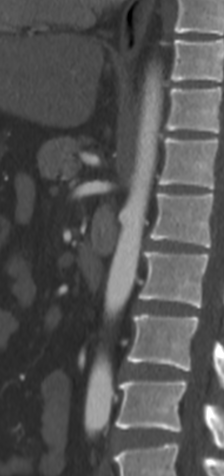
CT angiography of the abdomen, sagittal view.
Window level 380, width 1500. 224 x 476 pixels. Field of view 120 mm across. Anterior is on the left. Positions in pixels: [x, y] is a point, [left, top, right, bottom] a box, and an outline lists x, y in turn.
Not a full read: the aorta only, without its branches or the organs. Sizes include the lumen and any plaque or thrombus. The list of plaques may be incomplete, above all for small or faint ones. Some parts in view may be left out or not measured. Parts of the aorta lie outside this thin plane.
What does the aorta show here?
Aorta from the diaphragm to the abdominal part outline [151, 69, 160, 71, 162, 101, 158, 126, 160, 135, 155, 145, 154, 167, 144, 210, 145, 223, 131, 289, 120, 309, 109, 315, 105, 293, 122, 228, 118, 215, 131, 193, 130, 180, 136, 165, 145, 82]: unremarkable, cut off-center by this plane.
Abdominal aorta [85, 361, 113, 428]: normal, greatest width here about 14 mm.